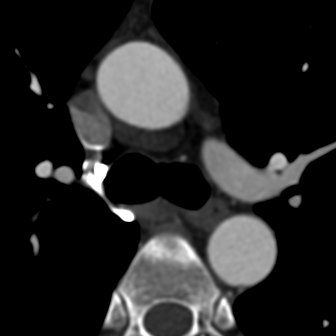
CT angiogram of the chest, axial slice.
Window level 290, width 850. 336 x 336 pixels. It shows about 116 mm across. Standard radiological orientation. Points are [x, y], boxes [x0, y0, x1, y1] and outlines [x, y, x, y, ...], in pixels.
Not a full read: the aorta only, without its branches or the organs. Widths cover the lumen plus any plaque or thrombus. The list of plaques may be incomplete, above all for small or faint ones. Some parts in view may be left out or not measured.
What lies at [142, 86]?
Contrast-filled lumen of the ascending aorta.
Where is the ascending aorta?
[98, 43, 188, 127].
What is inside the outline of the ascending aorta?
Contrast-filled lumen: about 420 HU.
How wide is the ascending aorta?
33 x 28 mm.
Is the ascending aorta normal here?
Single lumen, without aneurysm or stenosis.
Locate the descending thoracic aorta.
[209, 216, 276, 285].
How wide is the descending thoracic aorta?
Diameter about 24 mm.
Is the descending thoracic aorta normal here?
Not aneurysmal, dissected or narrowed.
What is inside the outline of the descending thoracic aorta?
Contrast-filled lumen: about 400 HU.